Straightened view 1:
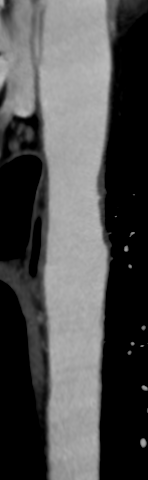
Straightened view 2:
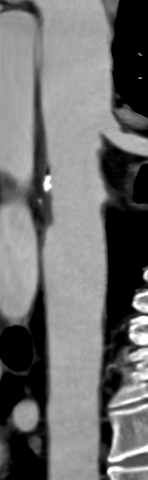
CT angiography: the aorta straightened along its center line, two perpendicular views.
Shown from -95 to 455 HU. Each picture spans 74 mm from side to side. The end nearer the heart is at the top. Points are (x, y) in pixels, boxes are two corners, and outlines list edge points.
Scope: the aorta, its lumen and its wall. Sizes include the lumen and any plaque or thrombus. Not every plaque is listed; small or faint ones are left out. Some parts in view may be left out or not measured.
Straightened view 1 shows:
Aorta from the ascending part to the descending thoracic part outline (39, 0) (107, 0) (108, 4) (111, 70) (108, 141) (103, 157) (103, 223) (110, 259) (102, 301) (97, 479) (50, 478) (49, 331) (43, 279) (40, 277) (44, 268) (39, 260) (47, 192) (40, 135) (43, 117) (36, 72): mildly dilated in the descending part. Non-calcified wall material: (42, 259); outline (45, 213) (47, 214) (47, 232) (46, 243) (43, 244) (41, 230) (42, 215); outline (101, 165) (104, 166) (105, 172) (103, 175) (105, 195) (102, 198) (104, 201) (102, 207) (99, 205) (101, 196) (97, 187).
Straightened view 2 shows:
Aorta from the ascending part to the descending thoracic part outline (32, 0) (105, 1) (111, 33) (113, 112) (132, 132) (118, 145) (110, 141) (101, 157) (111, 204) (103, 210) (108, 270) (100, 321) (98, 479) (49, 479) (50, 358) (38, 239) (46, 217) (42, 180) (48, 165) (37, 53) (42, 17): mildly dilated in the descending part. Non-calcified wall material: (48, 220); (104, 147). Calcified plaque: (47, 186).
Summary:
Mild dilatation of the descending aorta. Atherosclerosis, with calcified and non-calcified wall material.